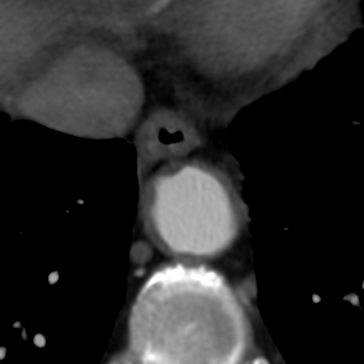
Transverse CT angiogram image through the chest.
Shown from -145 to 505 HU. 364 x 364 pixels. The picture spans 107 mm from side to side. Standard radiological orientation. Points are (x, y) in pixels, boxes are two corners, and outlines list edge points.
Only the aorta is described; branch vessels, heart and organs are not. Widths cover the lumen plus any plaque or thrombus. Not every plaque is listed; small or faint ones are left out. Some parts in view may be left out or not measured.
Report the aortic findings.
Descending thoracic aorta: (138, 157)-(239, 258)
- finding: single lumen, without aneurysm or stenosis
- size: 30 x 30 mm
- lumen: outline (186, 166) (211, 175) (228, 199) (232, 235) (211, 254) (172, 249) (160, 235) (154, 217) (158, 183), about 290 HU
- non-calcified plaque or thrombus: (148, 200), along the right anterior wall, about 30 HU